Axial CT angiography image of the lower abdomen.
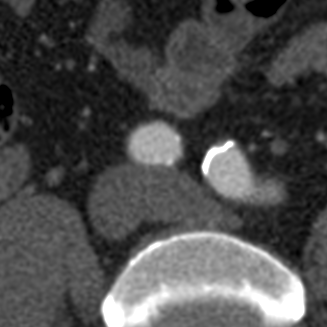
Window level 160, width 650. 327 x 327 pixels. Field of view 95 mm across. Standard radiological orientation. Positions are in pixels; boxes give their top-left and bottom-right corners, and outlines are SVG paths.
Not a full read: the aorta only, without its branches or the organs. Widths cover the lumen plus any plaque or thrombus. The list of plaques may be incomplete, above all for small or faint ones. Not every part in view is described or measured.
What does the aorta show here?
Right iliac artery (x=169, y=156): no dissection or stenosis seen.
Left iliac artery x1=209 y1=147 x2=245 y2=197: no aneurysm, dissection or stenosis, about 11 mm wide, cut at a slant.